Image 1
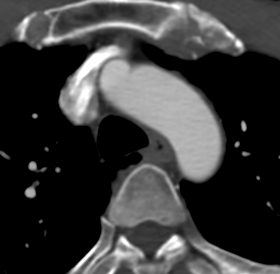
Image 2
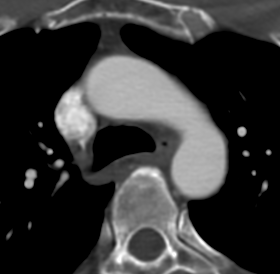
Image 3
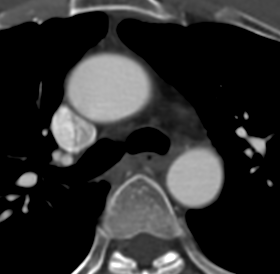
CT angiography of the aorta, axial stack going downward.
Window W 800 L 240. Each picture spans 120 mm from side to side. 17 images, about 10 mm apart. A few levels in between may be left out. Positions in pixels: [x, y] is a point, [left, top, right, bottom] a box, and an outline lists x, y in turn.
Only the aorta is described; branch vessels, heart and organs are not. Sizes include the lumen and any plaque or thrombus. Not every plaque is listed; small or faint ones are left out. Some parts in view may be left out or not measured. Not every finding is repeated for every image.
Image 3. Ascending aorta [67, 55, 149, 121]: unremarkable, short axis about 29 mm (oblique cut). Descending thoracic aorta [167, 149, 221, 206]: normal, measuring 25 by 23 mm.
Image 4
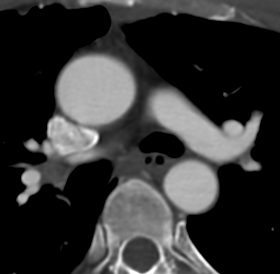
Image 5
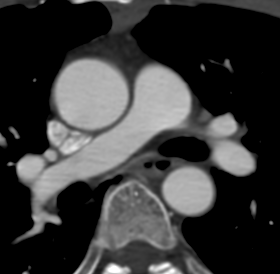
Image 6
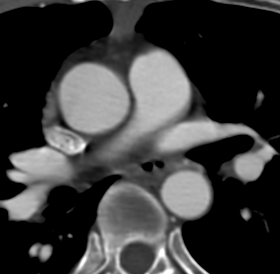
Image 6. Ascending aorta [59, 64, 127, 132]: single lumen, without aneurysm or stenosis, measuring 30 by 29 mm. Descending thoracic aorta [161, 171, 209, 217]: unremarkable, 21 x 20 mm.
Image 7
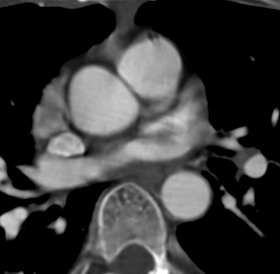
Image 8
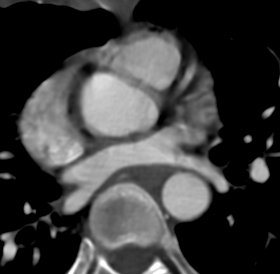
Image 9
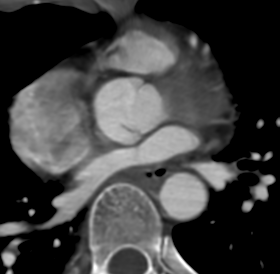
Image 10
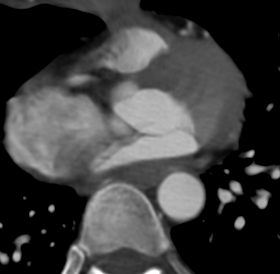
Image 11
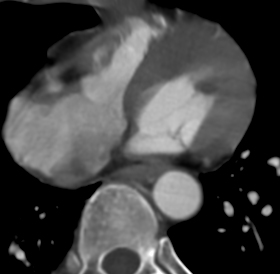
Image 11. Descending thoracic aorta [153, 171, 199, 218]: unremarkable, about 20 mm across.
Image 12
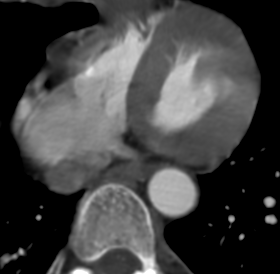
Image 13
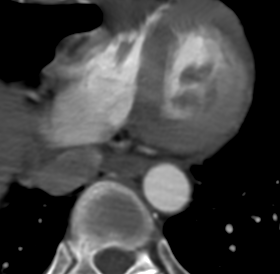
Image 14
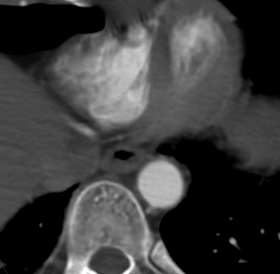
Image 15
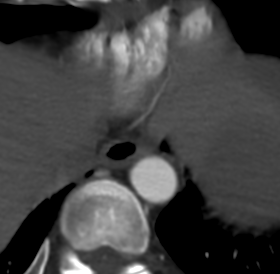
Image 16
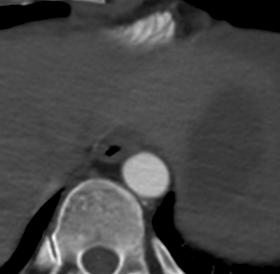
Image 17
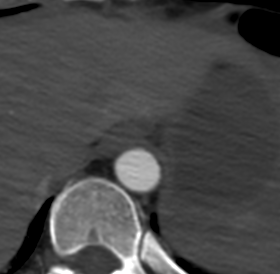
Image 17. Aorta [116, 150, 159, 190]: unremarkable, measuring 20 by 17 mm.
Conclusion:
No aneurysm, dissection or stenosis on these images.